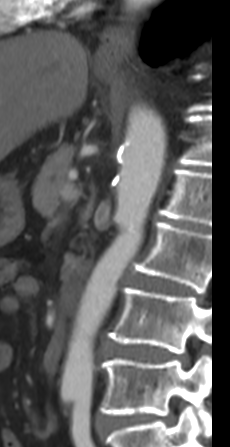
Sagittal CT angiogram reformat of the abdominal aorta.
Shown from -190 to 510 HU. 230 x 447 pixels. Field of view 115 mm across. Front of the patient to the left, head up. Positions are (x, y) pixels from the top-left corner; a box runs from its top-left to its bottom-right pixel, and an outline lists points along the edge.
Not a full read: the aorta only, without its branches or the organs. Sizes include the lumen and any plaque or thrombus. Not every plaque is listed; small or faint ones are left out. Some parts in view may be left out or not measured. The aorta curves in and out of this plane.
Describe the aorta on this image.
Abdominal aorta: outline (141, 100) (162, 110) (157, 119) (168, 159) (142, 218) (143, 234) (92, 334) (91, 390) (63, 392) (87, 286) (109, 241) (119, 237) (111, 192) (118, 186) (112, 181) (123, 167) (119, 148) (132, 106)
- finding: no aneurysm, dissection or stenosis
- size: greatest width here about 21 mm
- non-calcified wall material: (115, 191); (116, 203); outline (141, 100) (148, 100) (153, 104) (153, 108) (158, 108) (159, 116) (154, 117) (146, 109) (134, 109) (133, 105)
- calcified plaque: (115, 181); (120, 151)